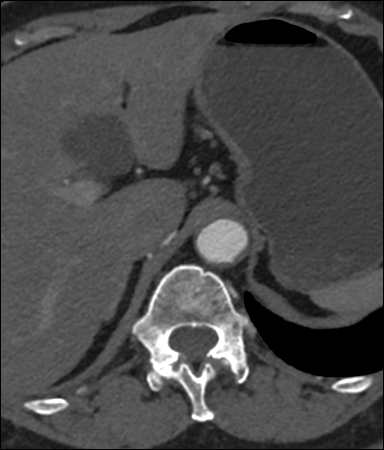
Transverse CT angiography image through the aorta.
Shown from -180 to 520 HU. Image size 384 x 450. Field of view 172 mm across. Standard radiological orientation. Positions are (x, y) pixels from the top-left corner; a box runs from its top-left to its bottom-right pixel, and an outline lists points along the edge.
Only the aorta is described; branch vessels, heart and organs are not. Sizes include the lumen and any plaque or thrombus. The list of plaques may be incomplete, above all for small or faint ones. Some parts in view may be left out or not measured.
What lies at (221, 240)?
Lumen of the aorta.
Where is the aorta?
(198, 218)-(248, 266).
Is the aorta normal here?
Not aneurysmal, dissected or narrowed.
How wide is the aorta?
Diameter about 22 mm.
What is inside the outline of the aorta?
Lumen: outline (219, 219) (236, 222) (246, 235) (243, 248) (224, 261) (209, 260) (198, 248) (198, 236) (203, 229). Non-calcified plaque or thrombus: (237, 258), along the left posterior wall, near 50 HU.